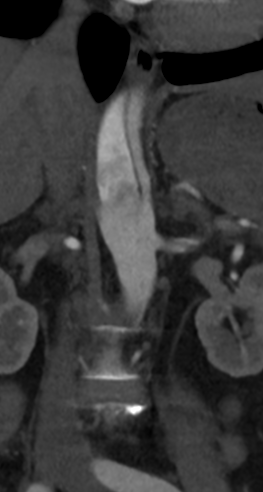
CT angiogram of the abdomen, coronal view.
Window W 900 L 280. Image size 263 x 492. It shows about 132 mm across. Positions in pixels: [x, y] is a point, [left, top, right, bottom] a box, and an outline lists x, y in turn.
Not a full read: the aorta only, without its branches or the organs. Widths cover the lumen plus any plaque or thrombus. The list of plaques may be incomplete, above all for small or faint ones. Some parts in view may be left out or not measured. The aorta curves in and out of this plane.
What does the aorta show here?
Aorta from the diaphragm to the abdominal part [97, 96, 155, 305]: dissection, with two lumens, up to about 26 mm wide on this picture. True lumen: outline [117, 98, 124, 99, 122, 103, 124, 119, 122, 121, 136, 184, 123, 183, 114, 196, 116, 201, 113, 202, 102, 200, 99, 196, 98, 135, 107, 109]. False lumen: [131, 259]; [134, 122].